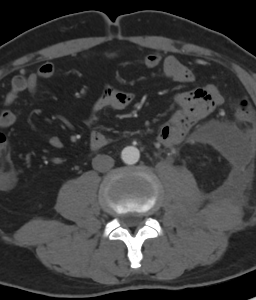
CT angiogram of the abdomen, axial slice.
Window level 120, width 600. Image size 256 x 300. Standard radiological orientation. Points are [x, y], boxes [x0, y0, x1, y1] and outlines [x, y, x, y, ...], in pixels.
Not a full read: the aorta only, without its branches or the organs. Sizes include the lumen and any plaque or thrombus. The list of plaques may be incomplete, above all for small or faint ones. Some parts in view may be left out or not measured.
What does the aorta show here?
Abdominal aorta: [122, 147, 138, 163]
- finding: single lumen, without aneurysm or stenosis
- patent lumen: near 210 HU